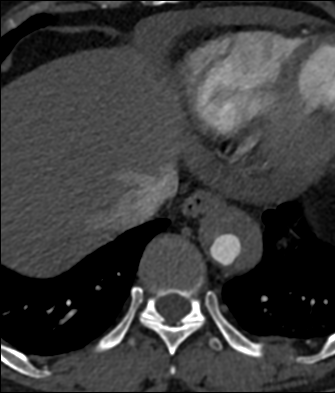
CT angiogram of the chest, axial slice.
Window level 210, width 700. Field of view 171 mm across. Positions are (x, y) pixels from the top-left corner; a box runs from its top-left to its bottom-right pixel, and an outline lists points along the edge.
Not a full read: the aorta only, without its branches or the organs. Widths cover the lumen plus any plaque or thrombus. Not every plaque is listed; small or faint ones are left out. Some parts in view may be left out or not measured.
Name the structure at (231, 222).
False lumen of the descending thoracic aorta.
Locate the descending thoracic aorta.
Outline (220, 208) (236, 208) (244, 212) (256, 224) (260, 232) (260, 254) (249, 268) (239, 271) (223, 268) (206, 251) (202, 243) (204, 222) (212, 212).
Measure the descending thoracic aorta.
About 28 mm wide, cut at a slant.
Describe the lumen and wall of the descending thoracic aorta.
True lumen: outline (223, 234) (235, 236) (240, 246) (239, 252) (228, 264) (223, 264) (211, 253) (215, 240), on the right posterior side. False lumen: (231, 222), nearly circumferential, about 60 HU.
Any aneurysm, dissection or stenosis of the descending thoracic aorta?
Dissection, with two lumens.